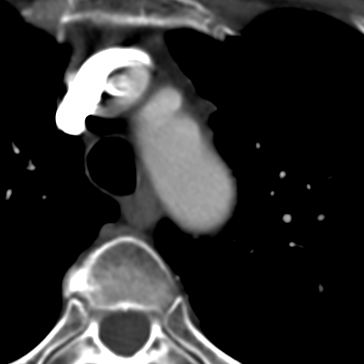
Transverse CT angiography image through the upper chest.
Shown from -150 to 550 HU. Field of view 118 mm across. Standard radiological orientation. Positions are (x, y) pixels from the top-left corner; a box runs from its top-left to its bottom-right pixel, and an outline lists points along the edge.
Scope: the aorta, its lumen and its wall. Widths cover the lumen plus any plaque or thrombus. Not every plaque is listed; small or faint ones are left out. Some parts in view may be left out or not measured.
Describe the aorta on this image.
Aortic arch: (140, 106)-(229, 229)
- finding: no aneurysm, dissection or stenosis
- size: seen along its length, about 22 mm in width